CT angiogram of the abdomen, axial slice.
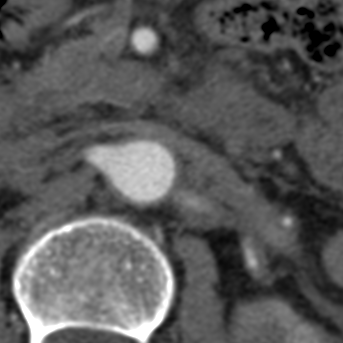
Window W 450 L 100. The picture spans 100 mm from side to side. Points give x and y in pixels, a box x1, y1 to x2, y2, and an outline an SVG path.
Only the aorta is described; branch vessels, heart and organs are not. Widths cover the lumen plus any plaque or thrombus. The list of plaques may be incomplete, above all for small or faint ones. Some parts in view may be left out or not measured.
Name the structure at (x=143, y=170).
Patent lumen of the abdominal aorta.
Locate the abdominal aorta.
Outline M134 140H156L173 159L169 189L151 202H134L108 176V150Z.
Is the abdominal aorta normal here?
Not aneurysmal, dissected or narrowed.
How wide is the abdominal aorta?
Measuring 20 by 18 mm.
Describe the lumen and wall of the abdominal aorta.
Patent lumen: near 220 HU.